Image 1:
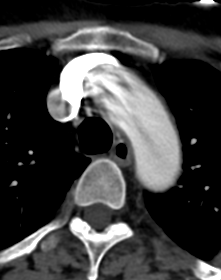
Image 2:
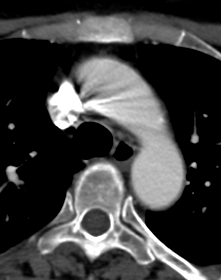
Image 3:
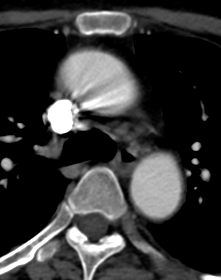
Consecutive axial CT angiogram images running from head to feet.
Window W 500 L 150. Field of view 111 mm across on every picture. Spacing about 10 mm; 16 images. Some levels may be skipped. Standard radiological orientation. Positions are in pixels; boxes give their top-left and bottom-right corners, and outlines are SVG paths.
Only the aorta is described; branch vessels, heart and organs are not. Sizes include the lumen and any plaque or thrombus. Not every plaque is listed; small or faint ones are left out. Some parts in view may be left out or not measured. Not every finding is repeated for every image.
Image 2. Aortic arch outline M95 58H109L128 66L150 89L151 96L164 114L163 124L181 159L183 171L181 188L167 205L151 207L141 200L133 187L132 164L141 151L139 138L122 123L88 107L90 94L82 89L78 70L86 62Z: not aneurysmal, dissected or narrowed, cut lengthwise, about 26 mm wide.
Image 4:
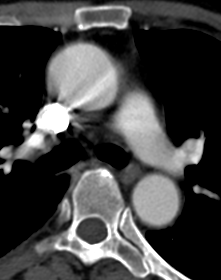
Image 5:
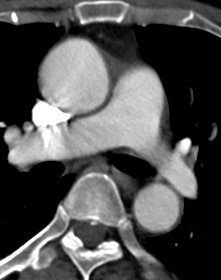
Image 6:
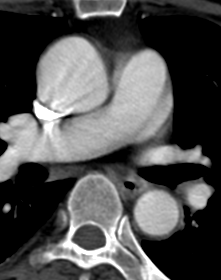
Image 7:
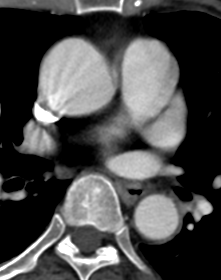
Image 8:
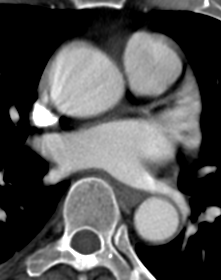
Image 8. Descending thoracic aorta x1=135 y1=196 x2=181 y2=242: single lumen, without aneurysm or stenosis, measuring 24 by 23 mm.
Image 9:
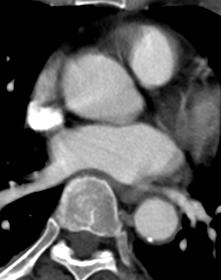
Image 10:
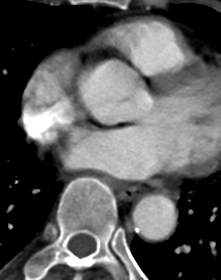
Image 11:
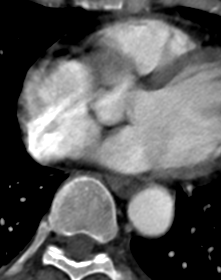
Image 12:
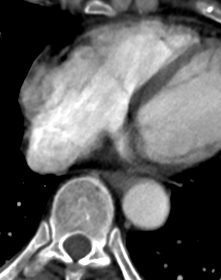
Image 11. Descending thoracic aorta x1=128 y1=186 x2=172 y2=234: not aneurysmal, dissected or narrowed, measuring 25 by 22 mm.
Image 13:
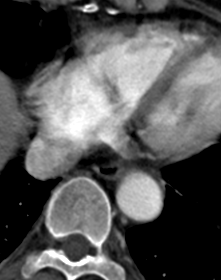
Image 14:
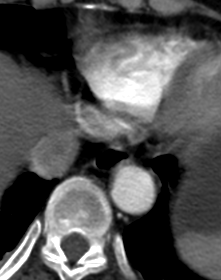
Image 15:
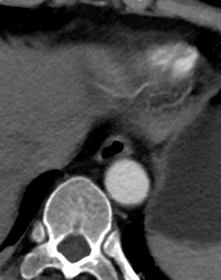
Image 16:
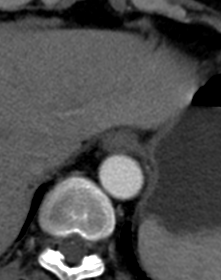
Image 13. Aorta x1=117 y1=173 x2=162 y2=219: single lumen, without aneurysm or stenosis, about 23 mm across.
Conclusion:
Borderline calibre of the ascending aorta, seen from images 5 to 6. No dissection or stenosis on these images. Atherosclerosis, with calcified plaque and non-calcified plaque or thrombus.